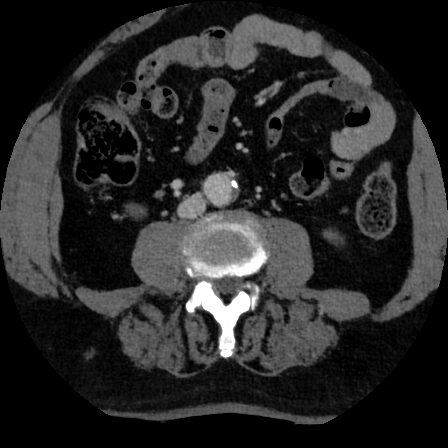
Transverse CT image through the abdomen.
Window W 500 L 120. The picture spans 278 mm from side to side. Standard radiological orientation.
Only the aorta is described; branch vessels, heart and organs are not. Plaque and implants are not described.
The image passes through the abdominal aorta.
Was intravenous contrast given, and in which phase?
Venous phase. The aortic blood measures about 180 HU.
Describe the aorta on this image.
No aneurysm or dissection.